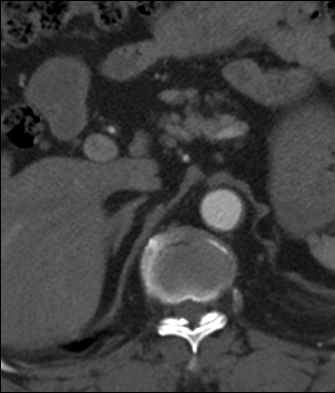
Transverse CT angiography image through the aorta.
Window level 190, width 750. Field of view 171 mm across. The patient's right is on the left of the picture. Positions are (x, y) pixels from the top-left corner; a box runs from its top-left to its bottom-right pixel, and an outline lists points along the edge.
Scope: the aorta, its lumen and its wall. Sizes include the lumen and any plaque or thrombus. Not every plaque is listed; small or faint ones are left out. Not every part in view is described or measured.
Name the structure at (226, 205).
Lumen of the aorta.
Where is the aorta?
Outline (218, 191) (231, 194) (240, 204) (239, 214) (228, 228) (215, 226) (203, 215) (204, 200).
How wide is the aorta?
About 19 mm across.
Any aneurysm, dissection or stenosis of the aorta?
Not aneurysmal, dissected or narrowed.
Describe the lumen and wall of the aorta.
Lumen: near 280 HU.